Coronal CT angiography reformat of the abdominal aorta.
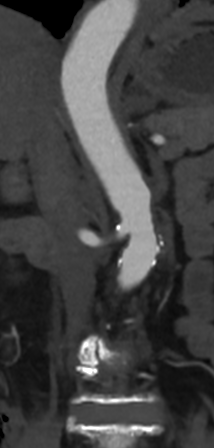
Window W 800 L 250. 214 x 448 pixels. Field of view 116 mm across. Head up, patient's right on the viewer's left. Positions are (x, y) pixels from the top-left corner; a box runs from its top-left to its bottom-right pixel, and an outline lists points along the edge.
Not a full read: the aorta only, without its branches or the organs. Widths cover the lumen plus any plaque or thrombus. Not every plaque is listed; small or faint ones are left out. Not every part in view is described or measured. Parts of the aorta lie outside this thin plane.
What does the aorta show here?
Aorta from the descending thoracic part to the abdominal part: outline (105, 0) (135, 0) (131, 23) (105, 73) (105, 101) (149, 191) (149, 213) (162, 235) (156, 240) (164, 245) (132, 285) (122, 284) (118, 267) (130, 237) (116, 231) (120, 212) (83, 148) (62, 88) (69, 48) (88, 13)
- finding: single lumen, without aneurysm or stenosis
- size: up to about 23 mm wide on this picture
- wall calcification: (118, 227)